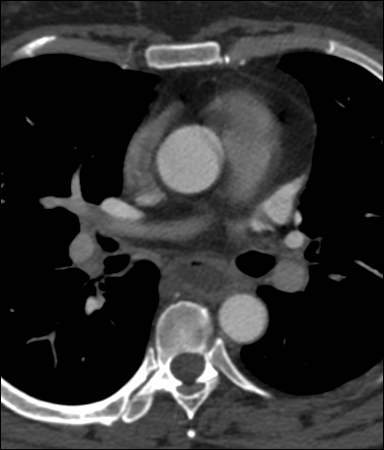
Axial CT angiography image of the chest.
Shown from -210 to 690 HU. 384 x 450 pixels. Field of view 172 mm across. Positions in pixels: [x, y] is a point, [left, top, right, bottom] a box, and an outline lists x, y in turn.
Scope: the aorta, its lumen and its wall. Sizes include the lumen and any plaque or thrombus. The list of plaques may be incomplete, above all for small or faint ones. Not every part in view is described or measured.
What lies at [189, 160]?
Patent lumen of the ascending aorta.
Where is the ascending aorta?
[158, 126, 221, 191].
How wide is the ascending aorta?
Measuring 31 by 28 mm.
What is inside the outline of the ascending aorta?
Patent lumen: about 340 HU.
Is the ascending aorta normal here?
Not aneurysmal, dissected or narrowed.
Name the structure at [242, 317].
Patent lumen of the descending thoracic aorta.
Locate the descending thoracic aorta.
[219, 294, 264, 341].
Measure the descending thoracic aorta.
21 x 20 mm.
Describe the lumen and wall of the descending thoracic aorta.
Patent lumen: near 370 HU.
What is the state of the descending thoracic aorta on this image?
Normal.